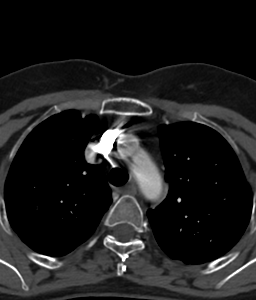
Transverse CT angiography image through the upper chest.
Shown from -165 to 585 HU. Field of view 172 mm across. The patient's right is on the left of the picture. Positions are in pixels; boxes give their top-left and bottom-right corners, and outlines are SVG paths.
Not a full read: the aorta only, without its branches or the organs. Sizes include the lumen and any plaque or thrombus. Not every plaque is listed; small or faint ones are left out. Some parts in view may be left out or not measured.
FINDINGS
Aortic arch outline M124 134H131L138 140L139 148L154 166L160 178V192L155 198H149L145 195L135 179L133 171L130 168V163L126 158L120 155V149L123 146L122 136Z: no aneurysm, dissection or stenosis, cut lengthwise, about 15 mm wide. Patent lumen: near 320 HU.
IMPRESSION
No aneurysm, dissection or stenosis here.